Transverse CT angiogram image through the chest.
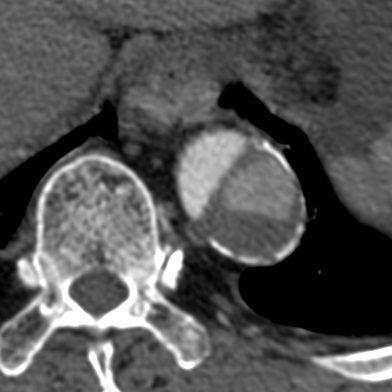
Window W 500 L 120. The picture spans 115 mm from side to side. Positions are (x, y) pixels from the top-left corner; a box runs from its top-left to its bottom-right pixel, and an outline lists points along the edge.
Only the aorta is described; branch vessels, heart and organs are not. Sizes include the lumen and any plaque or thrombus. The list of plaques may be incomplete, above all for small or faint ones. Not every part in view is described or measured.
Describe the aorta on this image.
Descending aorta (179, 132)-(303, 263): dissection, with two lumens, measuring 43 by 33 mm. True lumen: (206, 164), on the right anterior side. False lumen: (262, 187), on the left side, about 120 HU. Non-calcified plaque or thrombus: outline (219, 188) (223, 190) (223, 203) (231, 211) (258, 211) (274, 218) (288, 217) (294, 192) (299, 188) (303, 212) (291, 240) (270, 256) (254, 258) (234, 254) (209, 236) (202, 236) (196, 222) (204, 216), on the posterior side; outline (249, 147) (267, 151) (270, 156) (249, 163) (231, 176) (235, 162), on the anterior side.